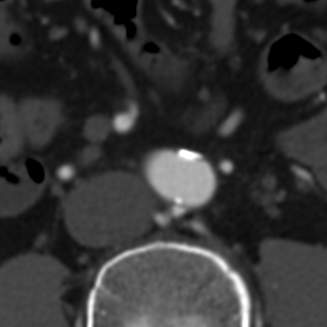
CT angiogram of the abdomen, axial slice.
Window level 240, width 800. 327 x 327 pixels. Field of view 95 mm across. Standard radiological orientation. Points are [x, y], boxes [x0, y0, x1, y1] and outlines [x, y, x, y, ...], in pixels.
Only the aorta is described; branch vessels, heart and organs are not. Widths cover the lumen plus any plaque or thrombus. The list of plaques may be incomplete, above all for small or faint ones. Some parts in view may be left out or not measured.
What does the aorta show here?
Abdominal aorta [147, 149, 215, 206]: not aneurysmal, dissected or narrowed, short axis about 16 mm (oblique cut). Wall calcification: [178, 200], on the posterior side; [187, 154], on the anterior side.